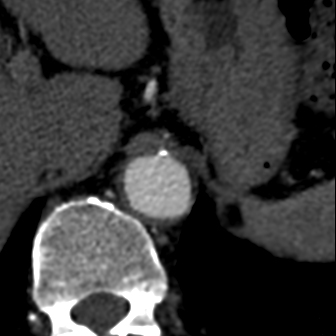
CT angiography of the aorta, axial slice.
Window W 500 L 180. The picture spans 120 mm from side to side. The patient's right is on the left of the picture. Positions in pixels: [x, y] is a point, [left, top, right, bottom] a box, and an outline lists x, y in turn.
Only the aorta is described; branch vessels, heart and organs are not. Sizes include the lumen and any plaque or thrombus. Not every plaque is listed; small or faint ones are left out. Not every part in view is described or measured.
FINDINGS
Aorta outline [158, 152, 165, 152, 177, 162, 186, 171, 188, 179, 188, 206, 171, 217, 135, 210, 125, 190, 127, 168, 137, 158, 154, 156]: not aneurysmal, dissected or narrowed, 25 x 22 mm. Contrast-filled lumen: near 260 HU. Calcified plaque: [163, 153], on the anterior side.
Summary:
No aneurysm, dissection or stenosis here. Aortic wall calcification.